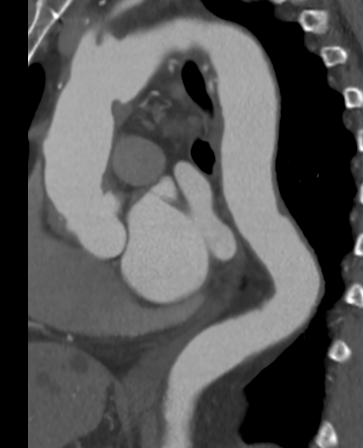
CT angiography, oblique sagittal view along the aortic arch.
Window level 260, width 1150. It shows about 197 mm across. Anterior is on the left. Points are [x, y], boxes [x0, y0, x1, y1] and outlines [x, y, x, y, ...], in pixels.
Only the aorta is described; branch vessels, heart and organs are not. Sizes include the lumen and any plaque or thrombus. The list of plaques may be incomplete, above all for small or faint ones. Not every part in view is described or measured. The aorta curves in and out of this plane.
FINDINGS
Aorta from the ascending part to the descending thoracic part [42, 18, 319, 447]: mild dilatation in the ascending part and in the descending part, up to about 41 mm wide on this picture. Non-calcified wall material: outline [66, 66, 70, 67, 70, 73, 66, 83, 58, 93, 60, 76]; outline [104, 172, 111, 173, 110, 185, 115, 186, 123, 193, 121, 198, 112, 189, 103, 189]; outline [132, 99, 135, 104, 129, 115, 115, 127, 112, 114, 113, 101, 118, 100, 123, 105].
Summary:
Mild dilatation of the ascending aorta and descending thoracic aorta. Atherosclerosis, with non-calcified plaque or thrombus.